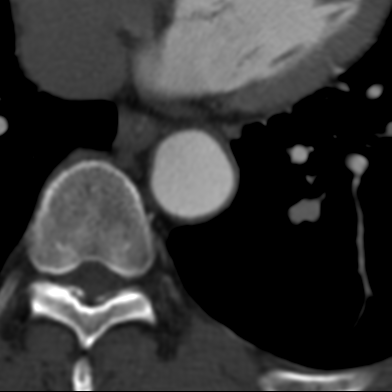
CT angiography of the chest, axial slice.
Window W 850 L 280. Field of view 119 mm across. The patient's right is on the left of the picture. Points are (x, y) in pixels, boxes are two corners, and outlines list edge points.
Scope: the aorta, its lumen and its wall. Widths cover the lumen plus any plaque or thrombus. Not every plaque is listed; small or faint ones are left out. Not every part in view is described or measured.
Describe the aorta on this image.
Descending aorta (156, 133)-(230, 214): single lumen, without aneurysm or stenosis, diameter about 24 mm.